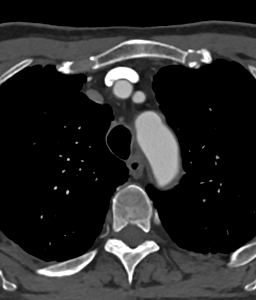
CT angiography of the upper chest, axial slice.
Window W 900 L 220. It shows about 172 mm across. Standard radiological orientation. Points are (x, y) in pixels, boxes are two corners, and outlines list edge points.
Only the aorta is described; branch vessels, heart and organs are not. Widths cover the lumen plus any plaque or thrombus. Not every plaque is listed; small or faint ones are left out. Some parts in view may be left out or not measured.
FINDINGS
Aortic arch outline (145, 112) (153, 112) (159, 117) (161, 123) (172, 135) (177, 147) (177, 171) (165, 184) (159, 184) (152, 179) (149, 172) (149, 160) (137, 139) (136, 120): not aneurysmal, dissected or narrowed, seen along its length, about 22 mm in width.
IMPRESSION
No aneurysm, dissection or stenosis here.